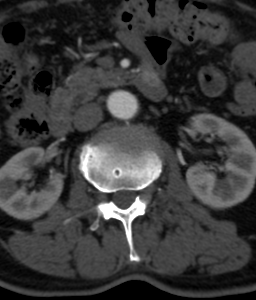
Axial CT angiogram image of the abdomen.
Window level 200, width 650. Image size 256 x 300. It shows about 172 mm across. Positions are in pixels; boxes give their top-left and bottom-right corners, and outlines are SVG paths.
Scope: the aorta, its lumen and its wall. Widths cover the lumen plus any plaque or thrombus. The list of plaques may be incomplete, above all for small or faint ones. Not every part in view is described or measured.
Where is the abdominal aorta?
x1=108 y1=91 x2=136 y2=118.
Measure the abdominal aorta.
Diameter about 19 mm.
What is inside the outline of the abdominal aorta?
Lumen: near 300 HU.
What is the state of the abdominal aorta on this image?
Not aneurysmal, dissected or narrowed.